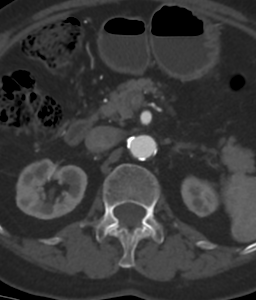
CT angiography of the abdomen, axial slice.
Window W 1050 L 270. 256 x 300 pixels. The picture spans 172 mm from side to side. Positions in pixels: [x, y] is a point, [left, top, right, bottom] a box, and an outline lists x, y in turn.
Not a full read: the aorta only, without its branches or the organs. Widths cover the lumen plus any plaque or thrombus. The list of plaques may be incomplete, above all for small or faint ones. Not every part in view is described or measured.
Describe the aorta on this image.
[{"segment": "abdominal aorta", "location": "outline [135, 135, 147, 135, 151, 137, 155, 142, 156, 153, 145, 160, 139, 160, 126, 145, 126, 140, 130, 136]", "finding": "not aneurysmal, dissected or narrowed", "size": "about 17 mm wide, cut at a slant", "lumen": "outline [135, 135, 147, 135, 155, 142, 156, 148, 147, 159, 143, 156, 136, 157, 131, 152, 129, 148]", "calcified plaque": "[130, 139], on the right anterior side; [142, 158], on the posterior side; [154, 151], along the left posterior wall"}]